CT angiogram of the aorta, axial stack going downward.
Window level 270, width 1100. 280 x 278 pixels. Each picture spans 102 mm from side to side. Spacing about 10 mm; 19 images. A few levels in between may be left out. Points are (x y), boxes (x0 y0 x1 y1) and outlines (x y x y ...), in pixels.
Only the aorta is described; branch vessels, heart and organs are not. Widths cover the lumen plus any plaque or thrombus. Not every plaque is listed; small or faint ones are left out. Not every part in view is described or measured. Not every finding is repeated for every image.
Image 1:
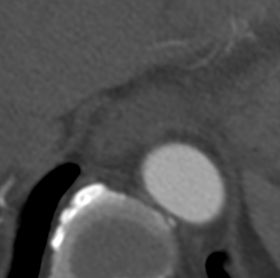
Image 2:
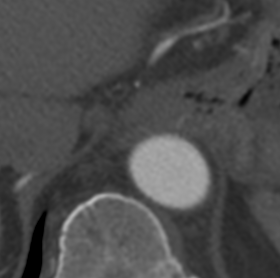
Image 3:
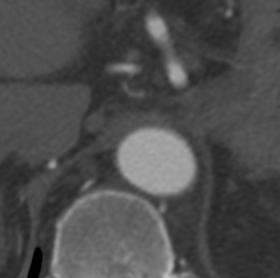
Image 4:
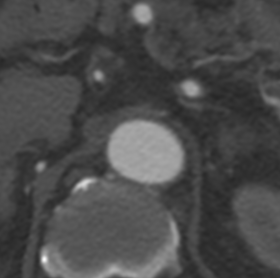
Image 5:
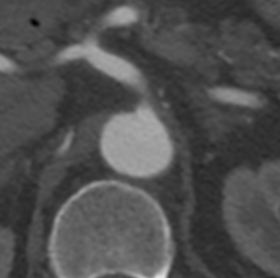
Image 4. Aorta (110 123 180 180): no aneurysm, dissection or stenosis, short axis about 21 mm (oblique cut).
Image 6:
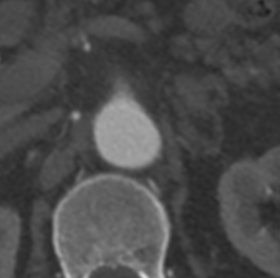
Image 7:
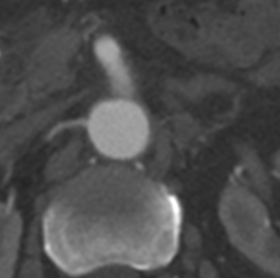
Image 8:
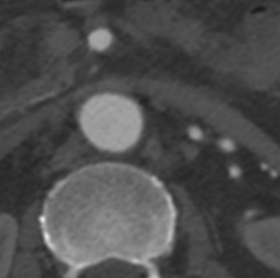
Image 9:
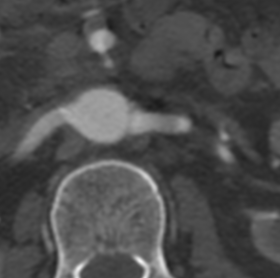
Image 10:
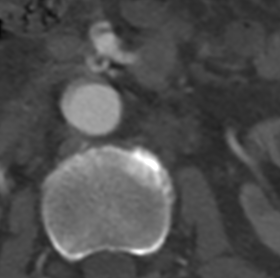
Image 6. Abdominal aorta (95 99 156 164): no aneurysm, dissection or stenosis, measuring 25 by 21 mm.
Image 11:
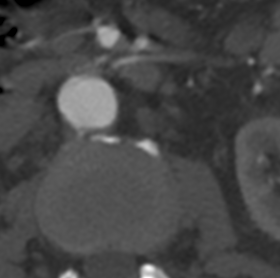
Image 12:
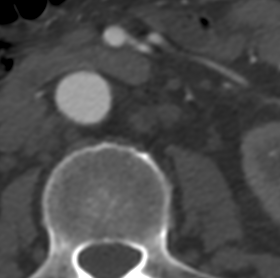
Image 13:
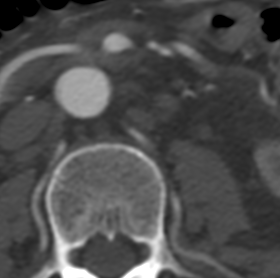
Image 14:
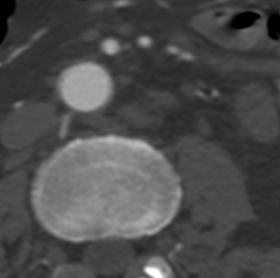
Image 13. Abdominal aorta (60 69 107 114): single lumen, without aneurysm or stenosis, measuring 18 by 17 mm.
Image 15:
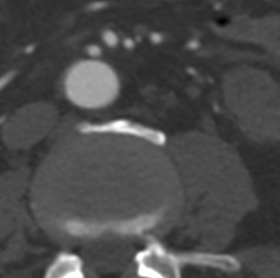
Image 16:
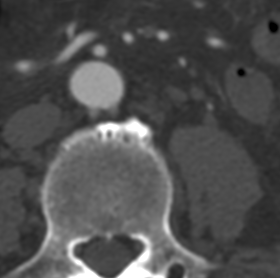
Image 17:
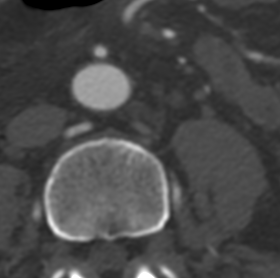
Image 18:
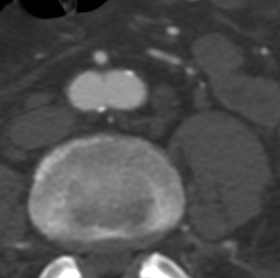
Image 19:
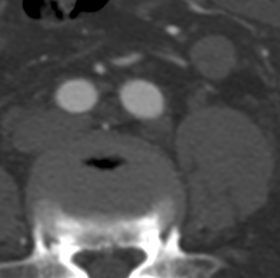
Image 17. Abdominal aorta (75 64 129 109): not aneurysmal, dissected or narrowed, measuring 21 by 17 mm.
Impression:
No aneurysm, dissection or stenosis on these images. Atherosclerosis, with calcified plaque.